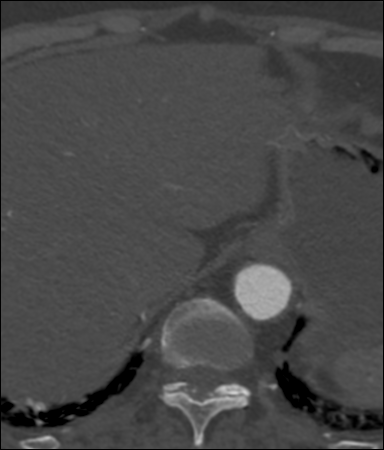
Transverse CT angiography image through the aorta.
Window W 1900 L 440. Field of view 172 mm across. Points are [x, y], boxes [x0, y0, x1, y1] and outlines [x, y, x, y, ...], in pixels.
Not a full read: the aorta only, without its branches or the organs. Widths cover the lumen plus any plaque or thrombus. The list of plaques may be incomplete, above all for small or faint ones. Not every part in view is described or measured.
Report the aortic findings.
Aorta [234, 263, 291, 320]: not aneurysmal, dissected or narrowed, 27 x 25 mm. Patent lumen: near 720 HU.